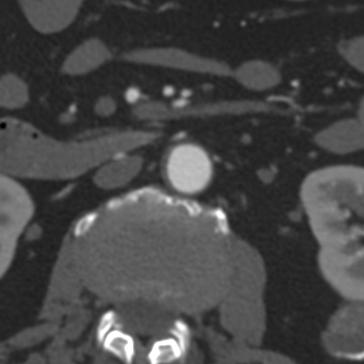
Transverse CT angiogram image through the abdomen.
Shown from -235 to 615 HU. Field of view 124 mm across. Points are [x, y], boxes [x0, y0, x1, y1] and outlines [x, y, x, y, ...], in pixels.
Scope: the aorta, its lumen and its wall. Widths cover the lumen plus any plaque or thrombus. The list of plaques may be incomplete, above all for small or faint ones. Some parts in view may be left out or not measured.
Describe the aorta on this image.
Abdominal aorta outline [175, 143, 195, 143, 211, 163, 209, 181, 197, 193, 177, 193, 165, 181, 163, 155]: not aneurysmal, dissected or narrowed, diameter about 17 mm. Contrast-filled lumen: about 390 HU.